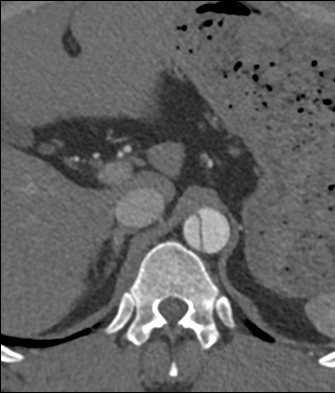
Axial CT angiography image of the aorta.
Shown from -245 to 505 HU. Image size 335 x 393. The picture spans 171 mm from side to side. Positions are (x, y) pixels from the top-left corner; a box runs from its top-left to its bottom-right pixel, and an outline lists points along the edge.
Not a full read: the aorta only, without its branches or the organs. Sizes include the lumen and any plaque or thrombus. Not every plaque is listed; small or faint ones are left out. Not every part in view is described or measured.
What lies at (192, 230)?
True lumen of the aorta.
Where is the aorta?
Outline (202, 208) (218, 212) (227, 223) (227, 240) (215, 252) (207, 252) (202, 248) (194, 247) (185, 236) (186, 220).
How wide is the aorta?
23 x 22 mm.
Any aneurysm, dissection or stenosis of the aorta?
Dissected, with a true and a false lumen.
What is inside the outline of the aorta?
True lumen: (192, 230), along the right wall. False lumen: (215, 230), along the left wall, near 280 HU.